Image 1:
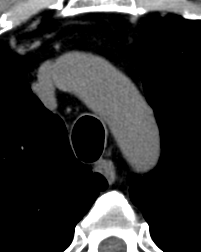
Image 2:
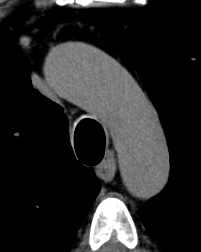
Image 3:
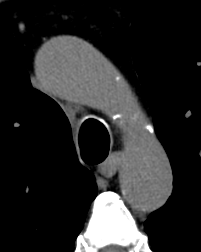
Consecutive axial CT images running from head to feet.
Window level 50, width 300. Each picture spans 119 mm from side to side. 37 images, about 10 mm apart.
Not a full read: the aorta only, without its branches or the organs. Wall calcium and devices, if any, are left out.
Images 1-3 pass through the aortic arch.
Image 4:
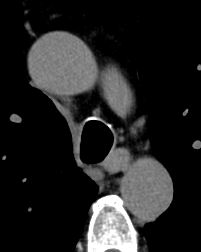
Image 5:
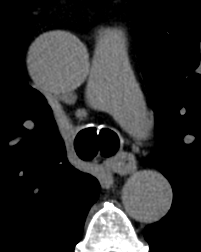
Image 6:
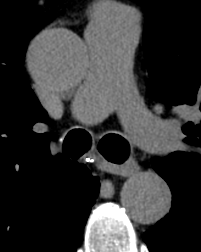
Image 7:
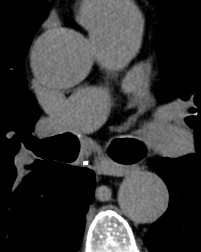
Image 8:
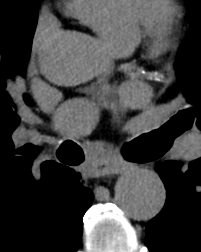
Images 4-8 pass through the ascending aorta and descending thoracic aorta.
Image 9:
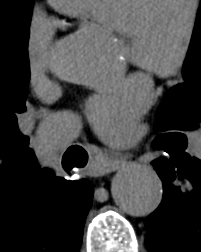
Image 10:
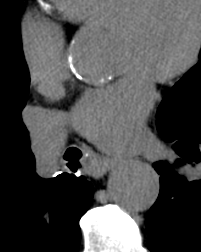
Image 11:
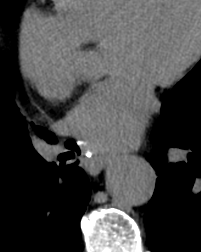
Images 9-11 pass through the proximal ascending aorta and descending thoracic aorta.
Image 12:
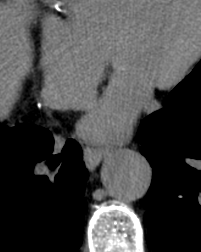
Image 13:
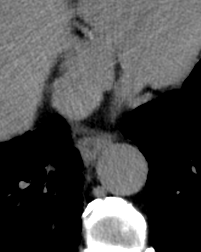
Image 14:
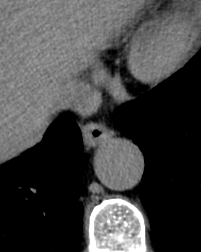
Images 12-14 pass through the descending thoracic aorta.
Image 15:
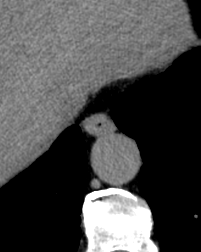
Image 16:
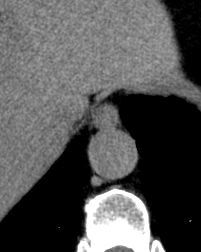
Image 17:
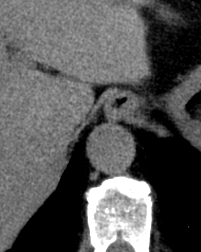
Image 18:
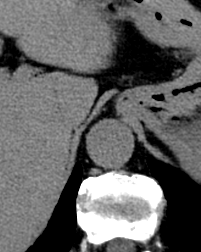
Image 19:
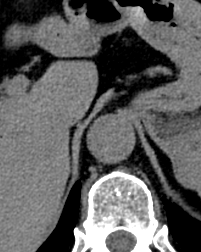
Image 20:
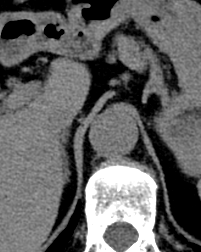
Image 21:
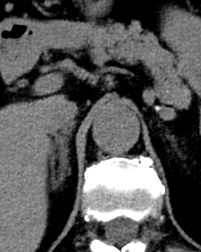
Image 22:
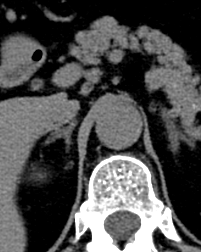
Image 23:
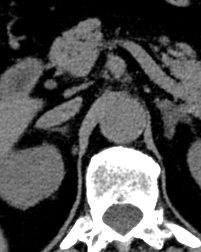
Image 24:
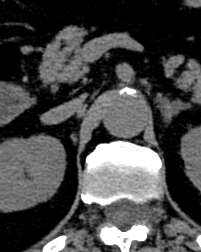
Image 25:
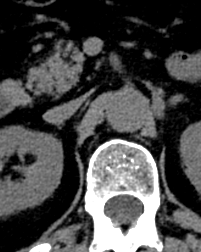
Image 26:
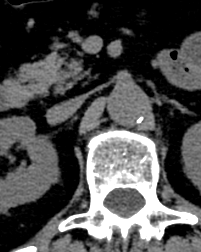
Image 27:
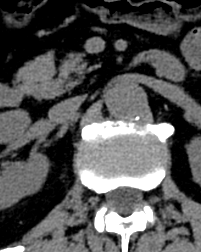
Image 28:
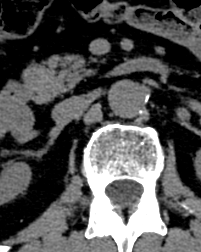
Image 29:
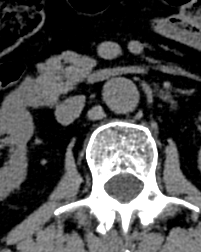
Images 27-29 pass through the abdominal aorta.
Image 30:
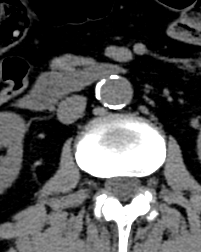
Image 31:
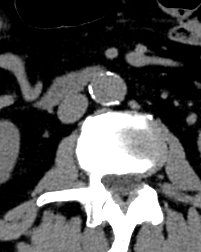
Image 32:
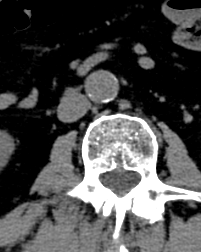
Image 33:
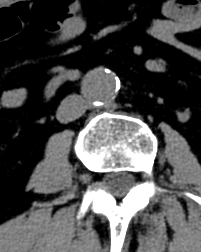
Images 30 to 33: abdominal aorta.
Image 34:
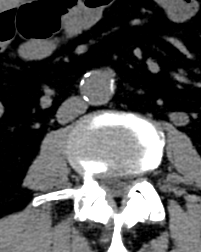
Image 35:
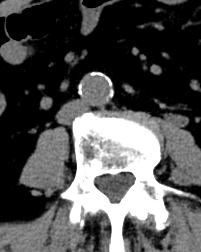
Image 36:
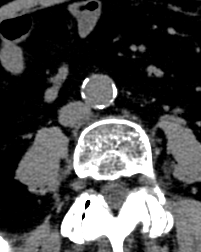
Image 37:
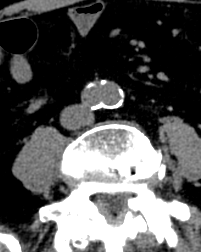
Images 34 to 37: abdominal aorta and aortic bifurcation.
Summary:
This is an unenhanced scan. The aortic blood measures about 40 HU. No significant aortic disease.